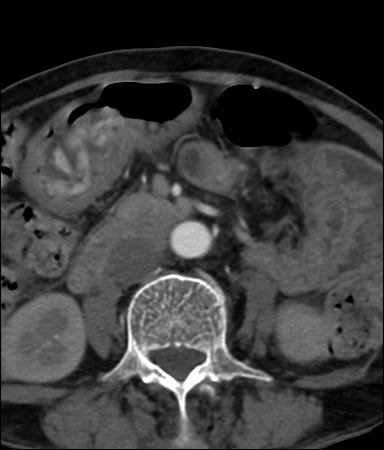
CT angiography of the abdomen, axial slice.
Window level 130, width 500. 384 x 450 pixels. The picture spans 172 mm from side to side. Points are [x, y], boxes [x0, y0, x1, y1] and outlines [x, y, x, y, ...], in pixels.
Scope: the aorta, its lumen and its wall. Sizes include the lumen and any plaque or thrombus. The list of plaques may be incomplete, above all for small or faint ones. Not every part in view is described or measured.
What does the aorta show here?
Abdominal aorta: outline [183, 224, 199, 224, 207, 232, 209, 243, 200, 254, 180, 254, 173, 247, 173, 232]
- finding: not aneurysmal, dissected or narrowed
- size: measuring 17 by 14 mm
- lumen: about 250 HU